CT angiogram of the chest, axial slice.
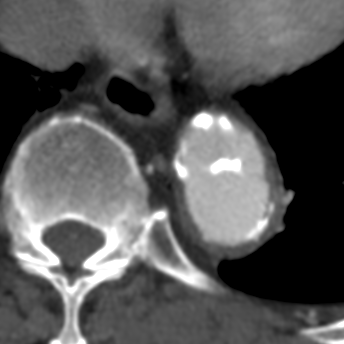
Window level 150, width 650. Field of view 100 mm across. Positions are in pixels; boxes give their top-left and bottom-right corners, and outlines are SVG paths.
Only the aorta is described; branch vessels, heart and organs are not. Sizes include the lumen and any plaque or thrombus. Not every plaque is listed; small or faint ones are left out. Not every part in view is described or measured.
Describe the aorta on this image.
Descending thoracic aorta outline M197 112H220L252 126L264 140L278 186V217L269 235L255 247L216 252L204 247L185 226L171 159L180 132Z: single lumen, without aneurysm or stenosis, about 30 mm wide, cut at a slant. Lumen: outline M210 127L220 133L216 157L205 165L211 177L245 173L239 155H222L219 143L227 133H248L260 154L267 212L237 242L206 238L189 207L184 181L189 168L180 157L189 150L185 140Z, near 280 HU. Non-calcified wall material: outline M176 181L186 184L188 207L204 232L198 239L185 226Z, on the right posterior side; outline M208 239L243 241L247 247L240 252H216L202 245Z, on the posterior side; outline M259 138L264 140L274 169L276 197L268 196V187L261 177L263 163L255 146Z, on the left side. Calcified plaque: (x=181, y=171), on the right anterior side; (x=205, y=119), on the anterior side; (x=220, y=164), on the anterior side; (x=260, y=225), on the left posterior side.